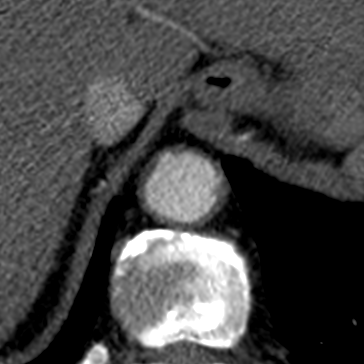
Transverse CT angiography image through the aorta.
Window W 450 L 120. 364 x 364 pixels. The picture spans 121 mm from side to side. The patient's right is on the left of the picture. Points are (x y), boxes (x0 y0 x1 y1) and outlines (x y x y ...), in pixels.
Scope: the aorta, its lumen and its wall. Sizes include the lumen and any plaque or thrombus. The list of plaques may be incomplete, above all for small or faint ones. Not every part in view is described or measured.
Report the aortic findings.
Aorta: (142 147 224 224)
- finding: single lumen, without aneurysm or stenosis
- size: about 27 mm across
- lumen: (182 187)
- non-calcified plaque or thrombus: (176 151), on the anterior side; (219 190), on the left side